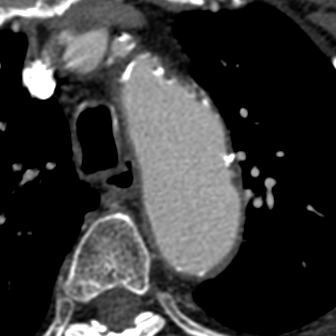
CT angiogram of the upper chest, axial slice.
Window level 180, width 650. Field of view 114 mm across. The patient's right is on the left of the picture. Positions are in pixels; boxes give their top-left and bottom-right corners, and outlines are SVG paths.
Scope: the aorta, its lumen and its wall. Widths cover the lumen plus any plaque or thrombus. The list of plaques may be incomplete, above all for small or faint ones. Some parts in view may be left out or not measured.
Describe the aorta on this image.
Aortic arch outline M120 34H128L140 50L148 52L168 72L192 80L204 92L222 126L223 141L235 155V191L239 199L237 231L229 251L203 275L178 271L155 243L143 203L141 167L129 137L122 89L114 73L104 65V56Z: not aneurysmal, dissected or narrowed, seen along its length, about 32 mm in width. Patent lumen: about 260 HU. Wall calcification: (x=122, y=38); (x=127, y=73); (x=160, y=70); (x=201, y=273); (x=205, y=102); (x=230, y=158).